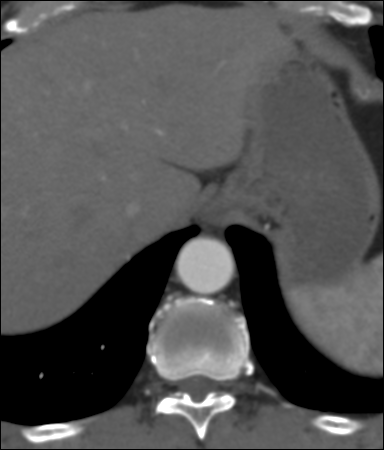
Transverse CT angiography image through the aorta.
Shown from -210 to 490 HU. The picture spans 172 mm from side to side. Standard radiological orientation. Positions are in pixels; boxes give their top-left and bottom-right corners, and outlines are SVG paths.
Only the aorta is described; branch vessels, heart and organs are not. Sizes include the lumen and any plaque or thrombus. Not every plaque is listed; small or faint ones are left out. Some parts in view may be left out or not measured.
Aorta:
Aorta x1=179 y1=240 x2=231 y2=291: single lumen, without aneurysm or stenosis, measuring 24 by 23 mm.
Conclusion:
No aneurysm, dissection or stenosis here.